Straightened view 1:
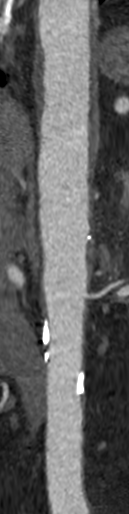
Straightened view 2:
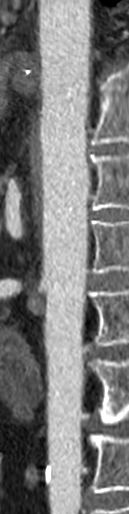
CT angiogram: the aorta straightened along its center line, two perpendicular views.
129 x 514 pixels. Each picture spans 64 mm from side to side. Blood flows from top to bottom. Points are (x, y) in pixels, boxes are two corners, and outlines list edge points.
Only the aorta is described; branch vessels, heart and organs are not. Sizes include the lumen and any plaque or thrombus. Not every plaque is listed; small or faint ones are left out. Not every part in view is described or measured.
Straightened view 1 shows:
Aorta from the descending thoracic part to the abdominal part: (34, 0)-(98, 513)
- finding: no aneurysm, dissection or stenosis
- size: up to about 24 mm wide on this picture
- non-calcified plaque or thrombus: (40, 75); (92, 8)
- calcified plaque: (45, 333); (46, 356); (80, 389); (89, 237)
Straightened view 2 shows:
Aorta from the descending thoracic part to the abdominal part: (36, 0)-(95, 513)
- finding: no aneurysm, dissection or stenosis
- size: greatest width here about 26 mm
- non-calcified plaque or thrombus: (91, 15)
- calcified plaque: (48, 474)
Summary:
No aneurysm, dissection or stenosis here. Atherosclerosis, with calcified and non-calcified wall material.